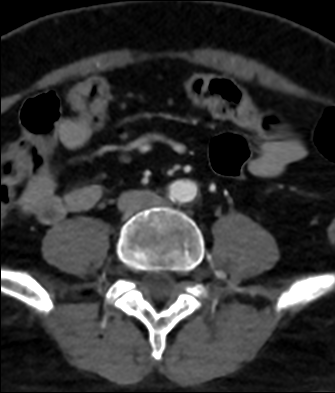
Transverse CT angiogram image through the abdomen.
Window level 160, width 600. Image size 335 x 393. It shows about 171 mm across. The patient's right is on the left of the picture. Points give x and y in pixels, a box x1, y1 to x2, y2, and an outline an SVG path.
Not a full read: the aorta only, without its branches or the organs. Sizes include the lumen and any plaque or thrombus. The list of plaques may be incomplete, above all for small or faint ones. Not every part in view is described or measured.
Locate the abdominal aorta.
x1=170 y1=181 x2=195 y2=201.
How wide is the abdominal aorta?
About 11 mm wide, cut at a slant.
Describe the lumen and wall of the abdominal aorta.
Patent lumen: near 300 HU.
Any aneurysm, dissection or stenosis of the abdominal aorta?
Single lumen, without aneurysm or stenosis.